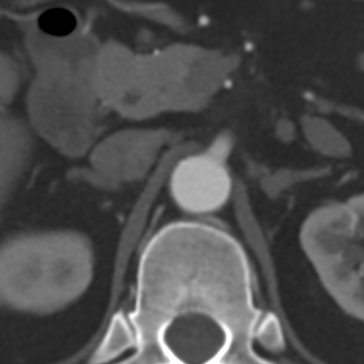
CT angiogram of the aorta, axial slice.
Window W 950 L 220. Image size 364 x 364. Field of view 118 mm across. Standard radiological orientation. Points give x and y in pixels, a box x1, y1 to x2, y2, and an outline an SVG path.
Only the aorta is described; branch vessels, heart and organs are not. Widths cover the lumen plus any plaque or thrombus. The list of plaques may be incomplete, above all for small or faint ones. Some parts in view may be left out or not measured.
Findings:
Aorta x1=171 y1=156 x2=230 y2=211: single lumen, without aneurysm or stenosis, about 19 mm across. Patent lumen: about 390 HU.
IMPRESSION
No aneurysm, dissection or stenosis here.